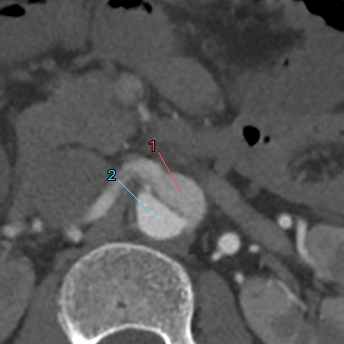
CT angiogram of the abdomen, axial slice.
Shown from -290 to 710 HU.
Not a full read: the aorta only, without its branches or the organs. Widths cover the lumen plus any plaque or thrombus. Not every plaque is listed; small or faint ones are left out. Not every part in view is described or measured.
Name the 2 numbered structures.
1. False lumen of the abdominal aorta.
2. True lumen of the abdominal aorta.
Dissection of the abdominal aorta.